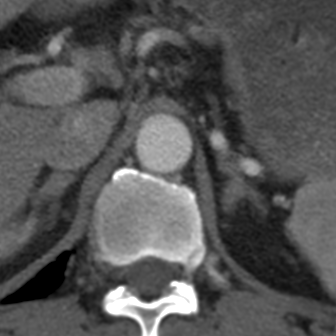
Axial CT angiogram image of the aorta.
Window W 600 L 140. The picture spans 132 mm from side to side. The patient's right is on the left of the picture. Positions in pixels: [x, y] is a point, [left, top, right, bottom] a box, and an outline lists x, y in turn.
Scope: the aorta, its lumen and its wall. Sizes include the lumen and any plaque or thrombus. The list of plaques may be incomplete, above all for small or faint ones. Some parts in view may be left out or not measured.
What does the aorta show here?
[{"segment": "aorta", "location": "[138, 116, 189, 171]", "finding": "normal", "size": "22 x 20 mm", "lumen": "near 230 HU"}]